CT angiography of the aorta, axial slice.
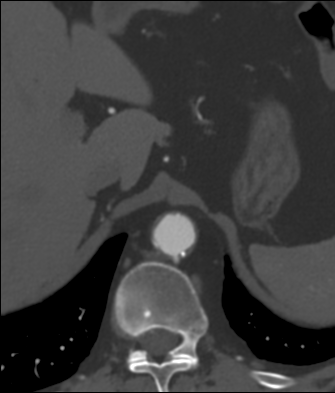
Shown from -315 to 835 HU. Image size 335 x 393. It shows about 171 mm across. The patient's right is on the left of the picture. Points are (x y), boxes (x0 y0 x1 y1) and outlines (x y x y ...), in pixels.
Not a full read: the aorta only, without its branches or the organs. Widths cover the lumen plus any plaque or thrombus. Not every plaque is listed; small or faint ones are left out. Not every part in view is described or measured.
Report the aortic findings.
Aorta: (152 212 195 257)
- finding: no aneurysm, dissection or stenosis
- size: measuring 23 by 22 mm
- calcified plaque: (182 253), along the left posterior wall